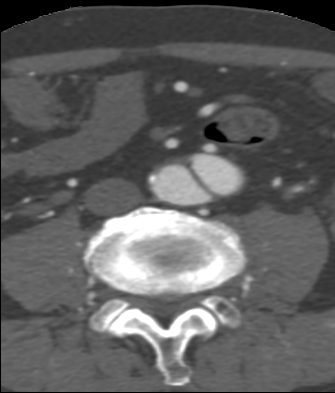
Axial CT angiography image of the abdomen.
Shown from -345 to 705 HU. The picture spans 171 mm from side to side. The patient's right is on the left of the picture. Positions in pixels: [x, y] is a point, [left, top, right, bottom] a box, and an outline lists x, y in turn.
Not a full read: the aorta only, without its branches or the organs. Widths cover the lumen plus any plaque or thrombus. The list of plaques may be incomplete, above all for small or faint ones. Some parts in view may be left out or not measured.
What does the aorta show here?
Abdominal aorta [149, 155, 240, 205]: dissection, seen along its length, about 21 mm in width. True lumen: [176, 185], about 400 HU. False lumen: outline [195, 155, 211, 155, 226, 160, 240, 173, 240, 184, 227, 194, 215, 193, 208, 189, 192, 167, 192, 158], near 420 HU. Wall calcification: [152, 178].